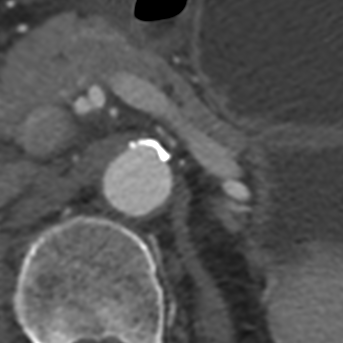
Transverse CT angiogram image through the aorta.
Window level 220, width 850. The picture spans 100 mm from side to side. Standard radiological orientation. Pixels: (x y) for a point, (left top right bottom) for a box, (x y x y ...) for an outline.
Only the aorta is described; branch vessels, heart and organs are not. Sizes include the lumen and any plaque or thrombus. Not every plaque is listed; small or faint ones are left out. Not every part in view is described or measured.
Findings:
Aorta (103 141 178 216): not aneurysmal, dissected or narrowed, 23 x 20 mm. Lumen: near 320 HU. Calcified plaque: (163 155), along the left anterior wall.
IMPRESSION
No aneurysm, dissection or stenosis here. Atherosclerosis, with calcified plaque.